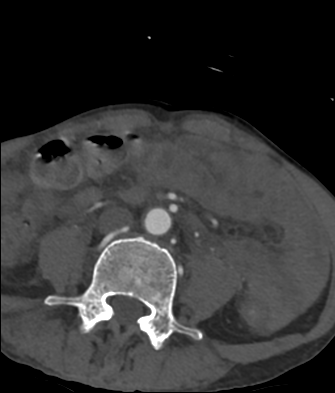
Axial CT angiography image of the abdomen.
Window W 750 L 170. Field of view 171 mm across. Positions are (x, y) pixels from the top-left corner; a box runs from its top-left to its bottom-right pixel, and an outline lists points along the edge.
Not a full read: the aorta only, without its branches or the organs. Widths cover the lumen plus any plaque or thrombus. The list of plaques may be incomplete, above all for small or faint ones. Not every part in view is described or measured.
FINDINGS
Abdominal aorta (145, 210)-(169, 233): single lumen, without aneurysm or stenosis, measuring 13 by 12 mm. Patent lumen: about 300 HU.
Summary:
No aneurysm, dissection or stenosis here.